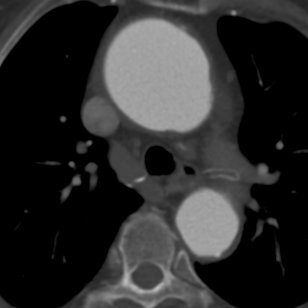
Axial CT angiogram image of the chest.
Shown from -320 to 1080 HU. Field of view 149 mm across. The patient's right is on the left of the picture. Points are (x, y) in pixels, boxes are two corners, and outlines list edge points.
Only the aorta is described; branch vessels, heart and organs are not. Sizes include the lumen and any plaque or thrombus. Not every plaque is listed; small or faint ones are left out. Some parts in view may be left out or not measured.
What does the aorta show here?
Ascending aorta (103, 18)-(213, 132): aneurysmal dilatation, short axis about 50 mm (oblique cut).
Descending aorta (175, 178)-(242, 259): aneurysmal dilatation, about 35 mm across. Non-calcified plaque or thrombus: outline (216, 185) (225, 187) (235, 194) (242, 210) (241, 215) (236, 212) (232, 202) (224, 193) (214, 189), on the left anterior side; outline (239, 231) (242, 232) (239, 244) (231, 249) (230, 245), on the left posterior side.